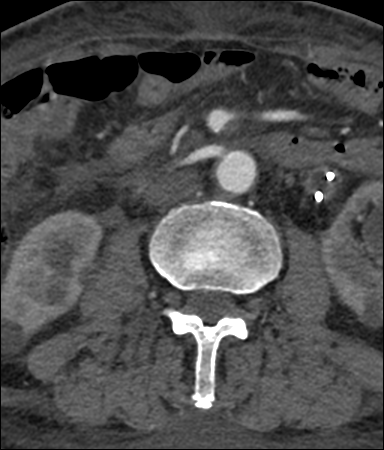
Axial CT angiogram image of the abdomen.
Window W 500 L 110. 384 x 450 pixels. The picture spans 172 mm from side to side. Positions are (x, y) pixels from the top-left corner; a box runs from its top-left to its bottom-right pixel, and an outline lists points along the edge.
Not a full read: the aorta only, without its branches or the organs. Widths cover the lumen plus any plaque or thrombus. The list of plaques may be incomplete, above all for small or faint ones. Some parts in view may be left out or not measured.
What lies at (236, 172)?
Lumen of the abdominal aorta.
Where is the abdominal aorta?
(213, 150)-(258, 195).
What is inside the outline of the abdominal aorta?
Lumen: outline (236, 150) (246, 153) (255, 165) (251, 185) (242, 192) (225, 189) (219, 183) (216, 174) (222, 159) (229, 152), about 230 HU.
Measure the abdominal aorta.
Measuring 20 by 20 mm.
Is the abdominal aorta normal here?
No aneurysm, dissection or stenosis.